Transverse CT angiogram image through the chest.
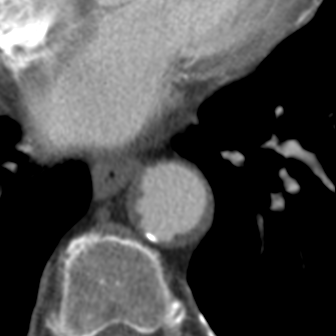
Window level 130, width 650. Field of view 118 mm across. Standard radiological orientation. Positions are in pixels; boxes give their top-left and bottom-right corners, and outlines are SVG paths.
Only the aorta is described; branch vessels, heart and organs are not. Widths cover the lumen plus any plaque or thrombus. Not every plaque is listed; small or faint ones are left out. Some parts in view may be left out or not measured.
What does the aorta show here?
Descending aorta outline M163 164H177L187 170L205 191L203 224L197 234L183 244H161L143 234L139 215L143 178Z: not aneurysmal, dissected or narrowed, measuring 29 by 24 mm. Lumen: about 220 HU. Non-calcified plaque or thrombus: (x=180, y=238), on the left posterior side, near 30 HU. Calcified plaque: (x=151, y=237), on the right posterior side.